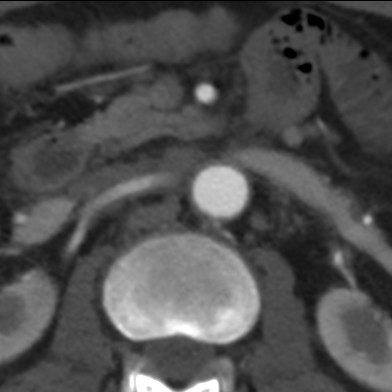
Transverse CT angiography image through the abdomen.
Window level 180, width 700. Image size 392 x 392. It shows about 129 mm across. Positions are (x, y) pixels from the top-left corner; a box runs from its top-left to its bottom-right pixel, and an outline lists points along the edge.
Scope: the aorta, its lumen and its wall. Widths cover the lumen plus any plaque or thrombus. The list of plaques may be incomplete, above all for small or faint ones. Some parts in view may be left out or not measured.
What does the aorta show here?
Abdominal aorta: (195, 167)-(244, 215)
- finding: single lumen, without aneurysm or stenosis
- size: 17 x 16 mm